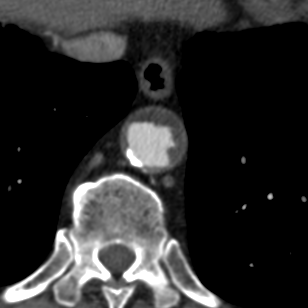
Axial CT angiography image of the chest.
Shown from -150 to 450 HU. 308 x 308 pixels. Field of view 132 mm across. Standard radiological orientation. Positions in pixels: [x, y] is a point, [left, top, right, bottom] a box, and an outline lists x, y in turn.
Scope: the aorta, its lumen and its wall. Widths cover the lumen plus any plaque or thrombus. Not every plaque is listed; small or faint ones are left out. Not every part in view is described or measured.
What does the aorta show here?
Descending aorta: [122, 109, 183, 169]
- finding: non-enhancing thickening of the wall
- size: diameter about 27 mm
- contrast-filled lumen: [149, 141], 50% of the cross-section
- wall thickening: [125, 144], on the right side; outline [144, 109, 169, 112, 180, 123, 183, 147, 173, 163, 170, 163, 167, 150, 172, 148, 175, 142, 167, 125, 144, 121, 132, 122, 125, 127, 132, 115], on the left anterior side
- calcified plaque: [135, 162], along the right posterior wall